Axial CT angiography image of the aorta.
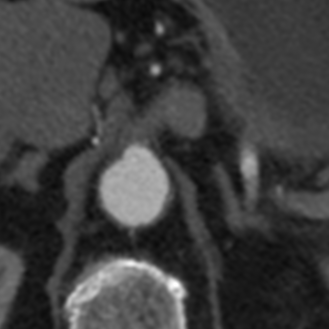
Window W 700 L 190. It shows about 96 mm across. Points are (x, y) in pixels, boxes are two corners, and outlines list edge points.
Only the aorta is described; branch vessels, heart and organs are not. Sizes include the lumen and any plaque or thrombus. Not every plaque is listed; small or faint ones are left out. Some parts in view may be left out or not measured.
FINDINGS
Aorta (103, 154)-(167, 222): not aneurysmal, dissected or narrowed, diameter about 20 mm.
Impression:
No aneurysm, dissection or stenosis here.